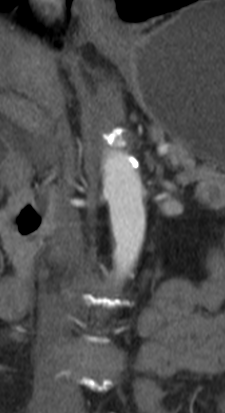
CT angiogram of the abdomen, coronal view.
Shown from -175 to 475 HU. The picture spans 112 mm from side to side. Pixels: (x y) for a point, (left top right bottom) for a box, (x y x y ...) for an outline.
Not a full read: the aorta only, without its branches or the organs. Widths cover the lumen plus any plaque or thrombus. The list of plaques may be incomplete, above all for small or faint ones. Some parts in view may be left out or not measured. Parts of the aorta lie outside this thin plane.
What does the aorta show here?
[{"segment": "abdominal aorta", "location": "outline (102 119 112 119 128 133 129 153 140 163 138 175 144 185 141 190 146 214 144 238 129 267 129 276 121 278 120 283 114 283 107 275 111 266 113 223 101 183 98 156 101 145 93 134)", "finding": "no aneurysm, dissection or stenosis", "size": "cut off-center by this plane", "patent lumen": "(123 190), about 290 HU", "non-calcified plaque or thrombus": "(105 126); (113 245)", "wall calcification": "(110 139); (135 163)"}]